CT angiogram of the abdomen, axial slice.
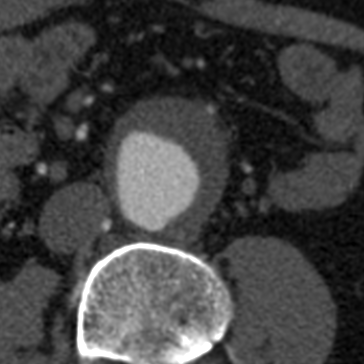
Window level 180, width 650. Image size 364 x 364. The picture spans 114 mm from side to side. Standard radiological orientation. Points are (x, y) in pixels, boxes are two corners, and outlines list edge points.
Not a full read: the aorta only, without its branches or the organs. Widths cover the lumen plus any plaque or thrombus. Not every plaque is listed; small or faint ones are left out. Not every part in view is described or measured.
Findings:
Abdominal aorta (108, 92)-(227, 233): aneurysmal, 45 x 37 mm. Contrast-filled lumen: outline (136, 131) (151, 133) (179, 146) (197, 170) (199, 181) (192, 201) (160, 229) (147, 229) (133, 222) (120, 206) (116, 174) (120, 147), on the right posterior side, near 270 HU. Non-calcified wall material: (188, 124), around most of the circumference.
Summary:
Aneurysm of the abdominal aorta. Non-calcified plaque or thrombus.